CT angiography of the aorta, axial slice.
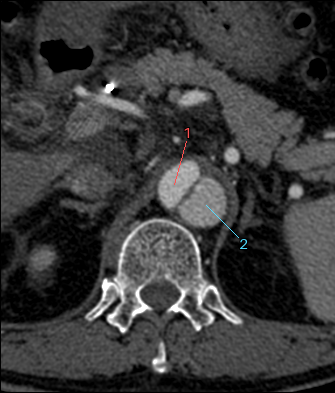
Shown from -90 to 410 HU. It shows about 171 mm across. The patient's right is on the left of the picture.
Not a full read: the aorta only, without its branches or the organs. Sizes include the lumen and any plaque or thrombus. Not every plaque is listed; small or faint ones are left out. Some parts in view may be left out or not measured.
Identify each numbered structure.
1. True lumen of the aorta.
2. False lumen of the aorta.
Dissection of the aorta.